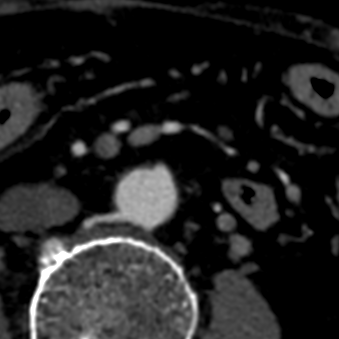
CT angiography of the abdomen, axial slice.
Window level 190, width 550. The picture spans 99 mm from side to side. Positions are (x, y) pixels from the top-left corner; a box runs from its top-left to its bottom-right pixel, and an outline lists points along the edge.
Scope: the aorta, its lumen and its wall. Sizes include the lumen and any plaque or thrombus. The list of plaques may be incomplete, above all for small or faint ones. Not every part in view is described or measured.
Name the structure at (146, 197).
Patent lumen of the abdominal aorta.
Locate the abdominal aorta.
(117, 171)-(173, 226).
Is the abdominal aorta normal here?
No aneurysm, dissection or stenosis.
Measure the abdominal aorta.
17 x 16 mm.
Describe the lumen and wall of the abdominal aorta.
Patent lumen: near 280 HU.